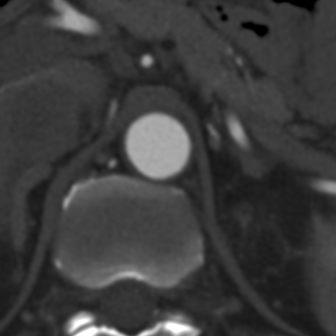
Transverse CT angiography image through the aorta.
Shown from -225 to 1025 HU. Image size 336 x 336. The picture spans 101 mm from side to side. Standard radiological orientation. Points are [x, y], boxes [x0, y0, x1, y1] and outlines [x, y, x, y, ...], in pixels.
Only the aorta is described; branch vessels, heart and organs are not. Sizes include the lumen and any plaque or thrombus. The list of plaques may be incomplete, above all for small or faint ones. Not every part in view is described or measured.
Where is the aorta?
[125, 112, 191, 178].
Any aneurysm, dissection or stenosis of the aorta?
Single lumen, without aneurysm or stenosis.
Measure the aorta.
About 20 mm across.
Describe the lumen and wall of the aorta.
Contrast-filled lumen: near 600 HU.